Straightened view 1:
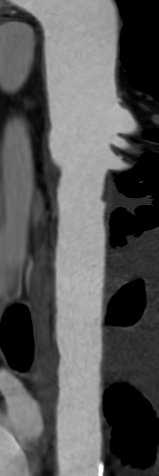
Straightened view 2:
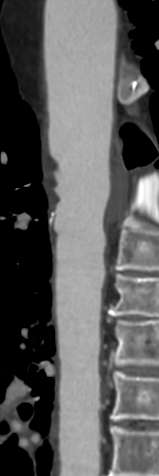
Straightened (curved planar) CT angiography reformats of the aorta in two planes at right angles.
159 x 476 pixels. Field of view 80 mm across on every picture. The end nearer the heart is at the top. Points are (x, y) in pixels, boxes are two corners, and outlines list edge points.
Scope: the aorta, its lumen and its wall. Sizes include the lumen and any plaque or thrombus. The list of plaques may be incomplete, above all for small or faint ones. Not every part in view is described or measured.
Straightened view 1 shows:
Aorta from the ascending part to the descending thoracic part outline (39, 0) (112, 0) (117, 12) (115, 85) (123, 97) (121, 104) (129, 111) (121, 146) (113, 151) (122, 156) (116, 169) (107, 173) (108, 212) (103, 220) (103, 475) (56, 475) (55, 197) (50, 197) (47, 188) (42, 152) (51, 125) (43, 29) (22, 9): borderline calibre in the ascending part; not dissected or narrowed, greatest width here about 37 mm. Non-calcified wall material: outline (45, 143) (48, 145) (50, 160) (59, 170) (55, 196) (50, 196) (47, 188) (46, 162) (42, 152); (105, 196). Calcified plaque: (101, 469).
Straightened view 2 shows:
Aorta from the ascending part to the descending thoracic part (43, 0)-(118, 475): borderline calibre in the ascending part; not dissected or narrowed, greatest width here about 37 mm. Non-calcified wall material: (50, 181).
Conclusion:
Borderline calibre of the ascending aorta. Atherosclerosis, with calcified and non-calcified wall material.